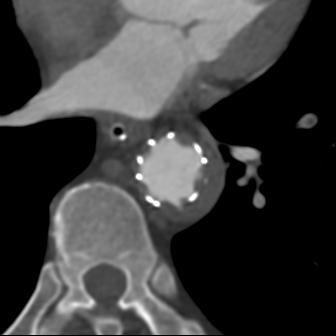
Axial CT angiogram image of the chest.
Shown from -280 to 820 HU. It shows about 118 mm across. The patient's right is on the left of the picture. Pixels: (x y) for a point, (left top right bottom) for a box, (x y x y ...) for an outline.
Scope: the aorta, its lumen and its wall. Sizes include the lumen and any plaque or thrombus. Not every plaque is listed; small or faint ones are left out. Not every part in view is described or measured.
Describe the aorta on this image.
Descending aorta: (139 132 222 220)
- finding: dissection, with two lumens
- size: about 30 mm across
- true lumen: (171 172), along the right wall
- false lumen: outline (181 132 206 137 215 146 222 168 222 180 211 207 203 215 190 220 173 219 160 210 163 202 180 208 183 201 194 202 199 197 195 181 202 176 202 167 208 159 201 155 202 149 195 140 192 144 177 140), on the left side, near 60 HU
A stent is in place; its struts show as bright spots around the lumen.